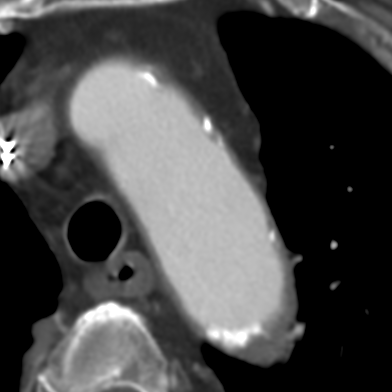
Transverse CT angiogram image through the upper chest.
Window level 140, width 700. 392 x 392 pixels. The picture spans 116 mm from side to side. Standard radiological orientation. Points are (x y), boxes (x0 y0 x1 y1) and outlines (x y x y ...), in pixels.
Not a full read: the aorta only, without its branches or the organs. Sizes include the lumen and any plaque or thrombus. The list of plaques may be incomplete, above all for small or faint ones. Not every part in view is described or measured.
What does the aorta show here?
Aortic arch outline (102 65 152 67 189 111 200 120 209 120 225 142 225 154 255 195 264 223 275 236 284 305 280 322 266 339 258 339 245 348 232 348 208 338 170 280 152 236 120 186 102 148 74 127 74 93): single lumen, without aneurysm or stenosis, cut lengthwise, about 33 mm wide. Calcified plaque: (149 77); (207 125); (242 336).